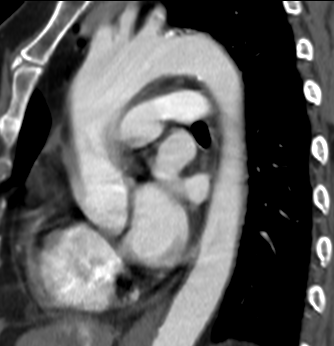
CT angiogram, oblique sagittal view along the aortic arch.
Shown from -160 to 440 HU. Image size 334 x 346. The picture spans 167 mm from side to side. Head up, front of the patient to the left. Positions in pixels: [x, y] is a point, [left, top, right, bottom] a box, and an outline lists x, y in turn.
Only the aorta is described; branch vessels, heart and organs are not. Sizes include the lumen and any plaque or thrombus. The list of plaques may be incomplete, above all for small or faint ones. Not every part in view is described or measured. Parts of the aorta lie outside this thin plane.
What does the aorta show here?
Aorta from the ascending part to the diaphragm: [73, 20, 245, 345]
- finding: no aneurysm, dissection or stenosis
- size: up to about 28 mm wide on this picture
- non-calcified plaque or thrombus: [205, 223], about 100 HU